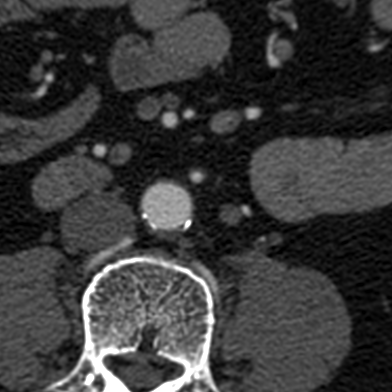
CT angiography of the abdomen, axial slice.
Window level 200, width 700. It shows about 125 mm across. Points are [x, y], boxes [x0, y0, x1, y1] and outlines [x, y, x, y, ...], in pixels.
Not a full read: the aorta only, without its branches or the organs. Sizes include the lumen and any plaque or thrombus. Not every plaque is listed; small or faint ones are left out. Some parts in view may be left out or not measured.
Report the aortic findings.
Abdominal aorta outline [157, 185, 172, 185, 187, 193, 189, 221, 184, 226, 153, 228, 142, 215, 144, 198]: single lumen, without aneurysm or stenosis, diameter about 15 mm. Wall calcification: [145, 215], on the right side; [153, 225], on the right posterior side; [187, 223], on the left posterior side.